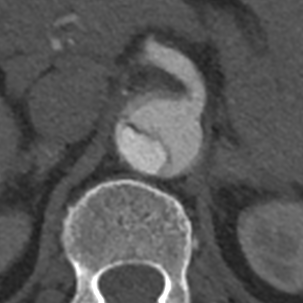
Axial CT angiography image of the abdomen.
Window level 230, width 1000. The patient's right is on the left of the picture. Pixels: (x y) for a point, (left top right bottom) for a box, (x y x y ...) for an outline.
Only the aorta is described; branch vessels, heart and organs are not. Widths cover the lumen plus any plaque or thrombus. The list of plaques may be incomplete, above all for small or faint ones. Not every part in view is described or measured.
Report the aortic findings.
Abdominal aorta: outline (189 90 204 97 199 114 202 145 195 164 178 174 161 176 143 174 122 160 115 143 115 125 127 102 148 92 157 97 181 99)
- finding: dissection, with two lumens
- true lumen: outline (116 124 130 127 132 132 128 134 132 138 134 134 144 134 156 146 165 166 164 175 143 174 130 165 130 160 120 158 115 143), on the right posterior side
- false lumen: outline (191 90 204 97 199 114 202 130 199 158 189 169 167 176 166 164 170 157 163 159 150 134 138 130 123 110 128 101 135 101 148 92 159 99 181 99 188 97), on the left anterior side, about 320 HU